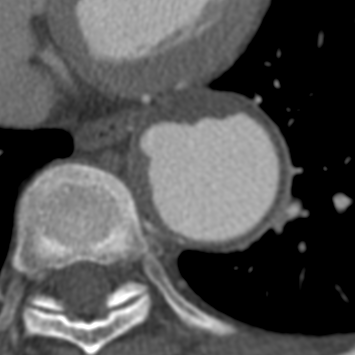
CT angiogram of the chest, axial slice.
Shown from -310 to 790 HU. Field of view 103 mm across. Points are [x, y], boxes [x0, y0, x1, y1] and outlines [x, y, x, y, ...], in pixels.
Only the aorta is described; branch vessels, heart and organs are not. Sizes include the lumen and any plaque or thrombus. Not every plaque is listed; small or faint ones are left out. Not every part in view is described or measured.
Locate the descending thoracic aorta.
Outline [188, 101, 218, 101, 236, 108, 267, 134, 274, 148, 276, 190, 272, 203, 248, 229, 222, 241, 192, 238, 174, 231, 148, 203, 139, 185, 137, 155, 141, 139, 162, 113].
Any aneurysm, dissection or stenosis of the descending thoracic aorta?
Aneurysmal.
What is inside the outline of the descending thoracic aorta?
Patent lumen: about 420 HU. Non-calcified wall material: outline [141, 151, 150, 157, 150, 200, 144, 197, 137, 176, 137, 155], on the right side; outline [188, 101, 218, 101, 238, 112, 225, 119, 206, 117, 192, 126, 172, 121, 158, 123, 162, 113], along the anterior wall.
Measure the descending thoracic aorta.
42 x 39 mm.